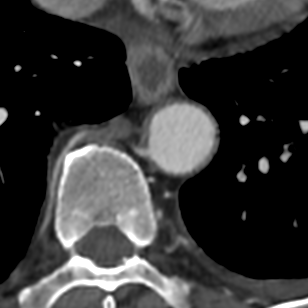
Axial CT angiogram image of the chest.
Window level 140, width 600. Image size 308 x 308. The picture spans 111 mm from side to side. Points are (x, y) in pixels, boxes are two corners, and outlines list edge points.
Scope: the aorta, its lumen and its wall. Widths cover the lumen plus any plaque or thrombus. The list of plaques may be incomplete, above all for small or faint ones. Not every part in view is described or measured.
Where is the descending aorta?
(143, 104)-(213, 172).
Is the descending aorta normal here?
Not aneurysmal, dissected or narrowed.
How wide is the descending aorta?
Measuring 26 by 24 mm.
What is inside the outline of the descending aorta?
Lumen: about 260 HU. Non-calcified plaque or thrombus: (146, 132), on the right side.